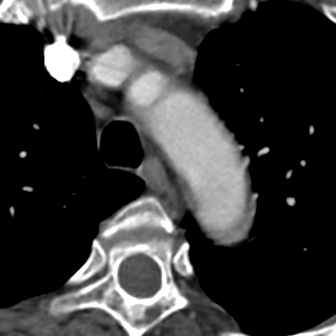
CT angiography of the upper chest, axial slice.
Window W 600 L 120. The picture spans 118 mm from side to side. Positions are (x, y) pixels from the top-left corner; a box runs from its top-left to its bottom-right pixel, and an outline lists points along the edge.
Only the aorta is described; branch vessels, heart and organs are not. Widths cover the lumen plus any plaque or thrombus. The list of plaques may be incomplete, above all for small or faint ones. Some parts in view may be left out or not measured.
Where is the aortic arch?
Outline (149, 71) (160, 73) (170, 90) (179, 90) (195, 98) (235, 150) (235, 159) (243, 167) (243, 207) (241, 214) (227, 228) (213, 228) (202, 220) (196, 193) (175, 167) (152, 132) (143, 110) (135, 102) (135, 95).
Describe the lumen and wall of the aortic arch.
Lumen: about 250 HU.
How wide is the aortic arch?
Cut lengthwise, about 20 mm wide.
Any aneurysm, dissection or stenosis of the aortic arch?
Not aneurysmal, dissected or narrowed.